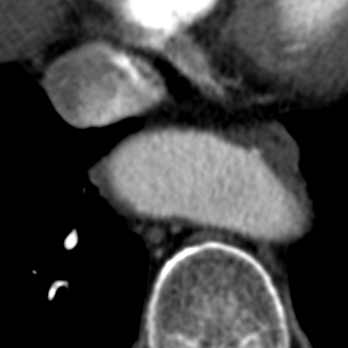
Axial CT angiogram image of the chest.
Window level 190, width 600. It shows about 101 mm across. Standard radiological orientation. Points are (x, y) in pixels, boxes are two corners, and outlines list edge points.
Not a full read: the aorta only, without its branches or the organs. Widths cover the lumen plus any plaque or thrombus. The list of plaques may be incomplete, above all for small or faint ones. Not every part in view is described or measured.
Findings:
Descending aorta (111, 130)-(296, 237): not aneurysmal, dissected or narrowed, cut lengthwise, about 25 mm wide.
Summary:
No aneurysm, dissection or stenosis here.